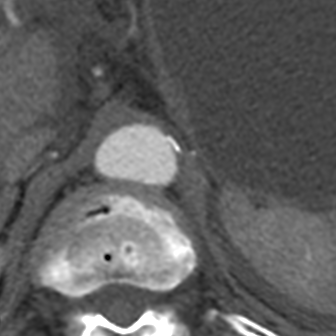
Transverse CT angiography image through the aorta.
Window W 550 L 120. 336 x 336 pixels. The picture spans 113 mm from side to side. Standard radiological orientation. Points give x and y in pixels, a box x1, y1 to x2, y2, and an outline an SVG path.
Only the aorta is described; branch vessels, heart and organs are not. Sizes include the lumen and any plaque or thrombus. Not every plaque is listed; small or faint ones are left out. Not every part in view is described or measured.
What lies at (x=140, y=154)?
Contrast-filled lumen of the aorta.
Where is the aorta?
x1=98 y1=127 x2=179 y2=182.
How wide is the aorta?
Short axis about 19 mm (oblique cut).
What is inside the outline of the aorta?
Contrast-filled lumen: near 250 HU.
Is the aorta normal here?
No aneurysm, dissection or stenosis.